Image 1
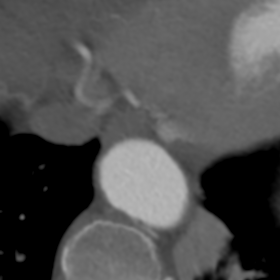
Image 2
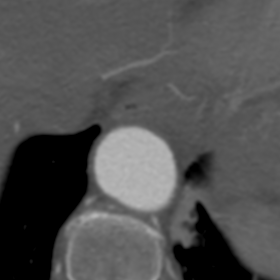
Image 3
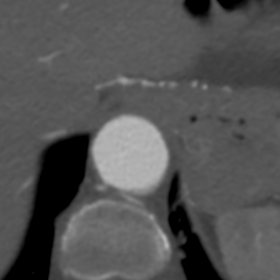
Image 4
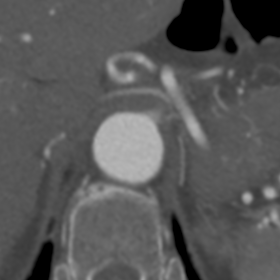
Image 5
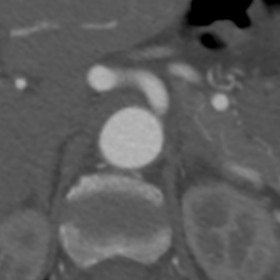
CT angiography of the aorta, axial stack going downward.
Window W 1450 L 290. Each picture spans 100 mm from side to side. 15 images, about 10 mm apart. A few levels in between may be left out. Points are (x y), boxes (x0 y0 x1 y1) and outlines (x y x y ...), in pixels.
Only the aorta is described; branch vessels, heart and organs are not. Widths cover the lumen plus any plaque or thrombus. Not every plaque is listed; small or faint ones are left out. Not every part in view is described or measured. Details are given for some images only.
Image 1. Aorta outline (125 141 148 141 160 147 182 173 186 201 180 217 173 224 157 226 133 219 108 200 101 185 101 162 116 145): no aneurysm, dissection or stenosis, short axis about 26 mm (oblique cut).
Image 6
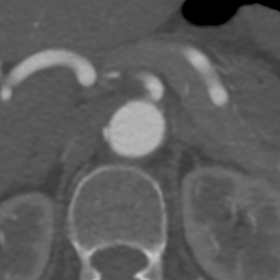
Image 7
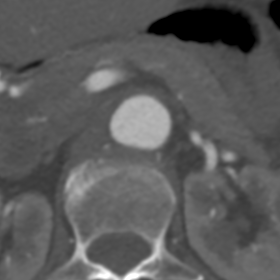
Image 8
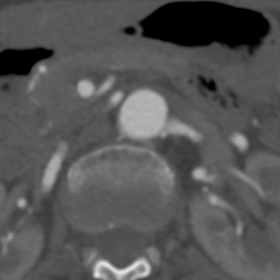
Image 6. Abdominal aorta outline (131 102 146 103 163 118 160 141 141 155 118 153 106 136 106 128 114 115): not aneurysmal, dissected or narrowed, measuring 21 by 18 mm.
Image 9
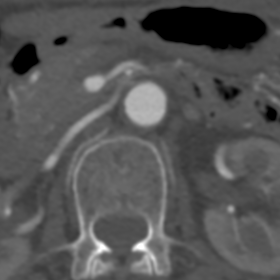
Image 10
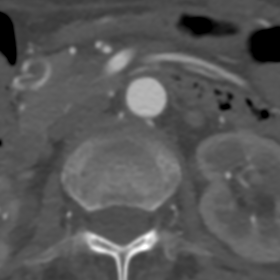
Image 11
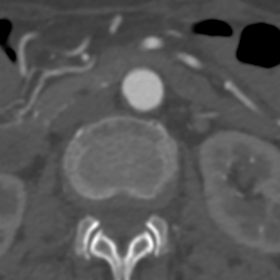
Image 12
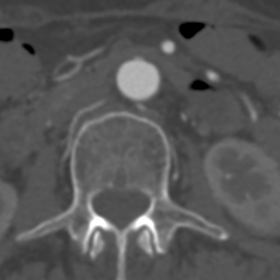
Image 12. Abdominal aorta outline (131 60 150 64 158 74 158 85 148 97 133 99 117 85 117 71): single lumen, without aneurysm or stenosis, about 15 mm across.
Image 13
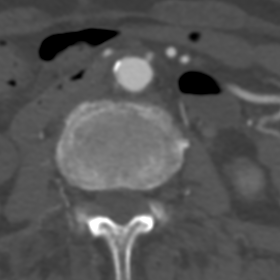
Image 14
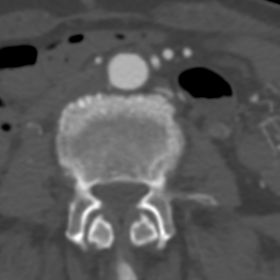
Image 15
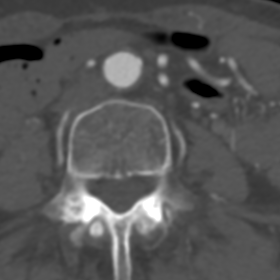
Image 13. Abdominal aorta outline (125 57 146 58 150 62 150 80 143 87 131 89 114 80 114 66): single lumen, without aneurysm or stenosis, 14 x 12 mm. Patent lumen: (133 75). Wall calcification: (117 66), along the right wall.
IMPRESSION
Mild dilatation of the aorta, seen from images 2 to 3. No dissection or stenosis on these images. Calcified plaque.